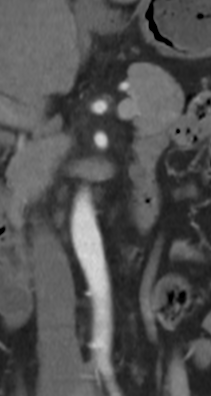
Coronal CT angiogram reformat of the abdominal aorta.
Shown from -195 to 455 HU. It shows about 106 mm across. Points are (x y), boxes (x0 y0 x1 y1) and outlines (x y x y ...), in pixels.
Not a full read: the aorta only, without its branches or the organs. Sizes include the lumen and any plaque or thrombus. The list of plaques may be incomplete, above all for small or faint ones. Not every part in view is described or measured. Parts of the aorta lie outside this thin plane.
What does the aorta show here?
[{"segment": "abdominal aorta", "location": "outline (82 198 87 199 102 254 103 273 106 280 106 317 104 320 98 319 96 294 92 290 74 241 73 219 77 204)", "finding": "unremarkable", "size": "greatest width here about 12 mm"}]